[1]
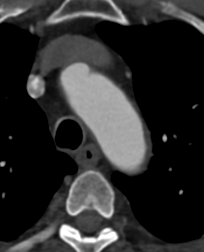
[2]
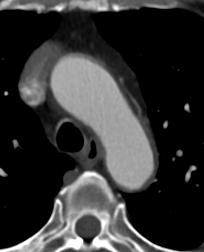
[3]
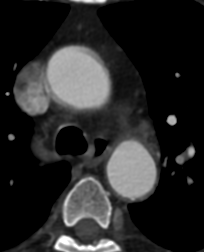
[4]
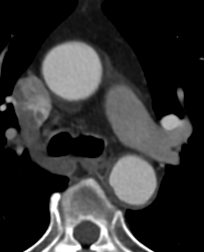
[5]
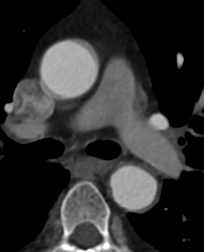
CT angiogram of the aorta, axial stack going downward.
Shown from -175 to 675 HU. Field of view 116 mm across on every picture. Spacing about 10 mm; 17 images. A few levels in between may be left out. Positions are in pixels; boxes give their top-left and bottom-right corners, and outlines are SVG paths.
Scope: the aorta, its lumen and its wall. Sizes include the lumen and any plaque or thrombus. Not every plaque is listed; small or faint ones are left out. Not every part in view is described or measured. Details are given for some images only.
Image 2. Aortic arch outline M69 55H81L106 70L139 122L153 158L152 172L140 187L128 188L122 186L112 177L107 166V153L99 136L90 126L66 110L53 94L51 88L52 70L62 57Z: not aneurysmal, dissected or narrowed, seen along its length, about 31 mm in width.
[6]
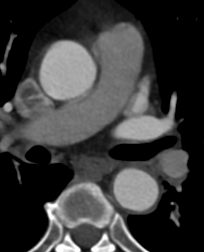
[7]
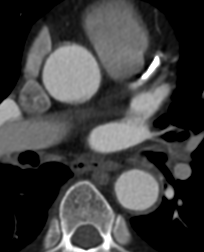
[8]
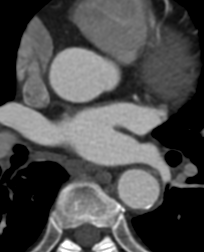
Image 8. Proximal ascending aorta x1=50 y1=48 x2=119 y2=96: no dissection or stenosis seen; the true width is hard to judge on this cut, short axis about 28 mm (oblique cut). Descending thoracic aorta x1=118 y1=169 x2=159 y2=208: not aneurysmal, dissected or narrowed, about 24 mm across. Wall calcification: (x=148, y=206), along the left posterior wall.
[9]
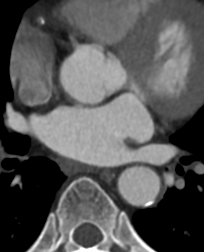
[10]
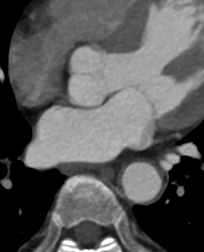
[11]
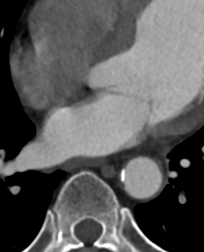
Image 9. Proximal ascending aorta x1=61 y1=44 x2=127 y2=103: slightly wide (borderline), with no dissection or stenosis, diameter about 35 mm. Descending thoracic aorta x1=118 y1=167 x2=159 y2=206: not aneurysmal, dissected or narrowed, about 23 mm across. Wall calcification: (x=149, y=203), on the left posterior side.
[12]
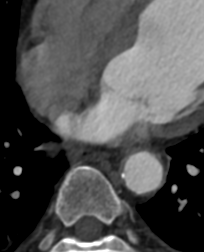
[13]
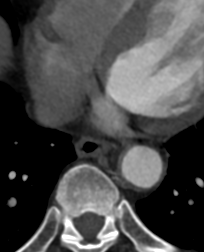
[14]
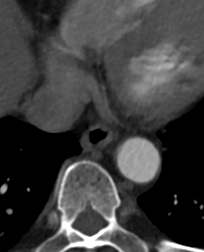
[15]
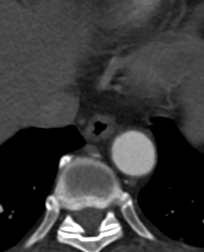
Image 14. Descending thoracic aorta x1=117 y1=138 x2=159 y2=181: no aneurysm, dissection or stenosis, diameter about 25 mm.
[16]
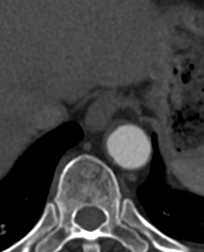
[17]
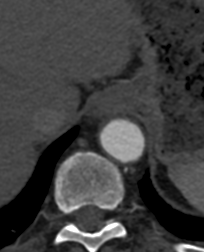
Image 17. Aorta x1=101 y1=120 x2=143 y2=161: not aneurysmal, dissected or narrowed, 26 x 22 mm.
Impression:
Borderline calibre of the ascending aorta, seen from images 3 to 9. No dissection or stenosis on these images. Atherosclerosis, with aortic wall calcification.